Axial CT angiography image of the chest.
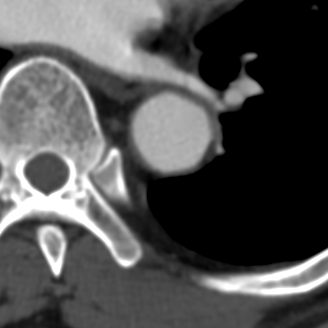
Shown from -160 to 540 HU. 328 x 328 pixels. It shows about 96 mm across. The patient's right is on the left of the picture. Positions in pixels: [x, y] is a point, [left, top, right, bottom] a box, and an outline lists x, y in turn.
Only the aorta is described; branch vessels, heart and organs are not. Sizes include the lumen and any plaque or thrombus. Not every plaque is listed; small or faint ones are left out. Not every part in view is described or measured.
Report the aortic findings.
Descending thoracic aorta [135, 96, 207, 168]: no aneurysm, dissection or stenosis, measuring 22 by 21 mm.